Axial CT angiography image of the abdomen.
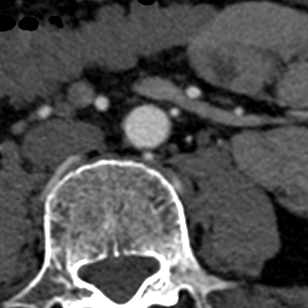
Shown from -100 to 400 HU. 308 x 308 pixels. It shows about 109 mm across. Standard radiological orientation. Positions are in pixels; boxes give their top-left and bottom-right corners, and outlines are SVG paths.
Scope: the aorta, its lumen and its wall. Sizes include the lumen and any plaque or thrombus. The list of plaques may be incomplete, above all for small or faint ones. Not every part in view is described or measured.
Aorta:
Abdominal aorta outline M139 107L158 109L168 121L166 134L152 146H137L127 136L125 123Z: single lumen, without aneurysm or stenosis, measuring 15 by 14 mm. Contrast-filled lumen: near 250 HU.
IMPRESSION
No aneurysm, dissection or stenosis here.